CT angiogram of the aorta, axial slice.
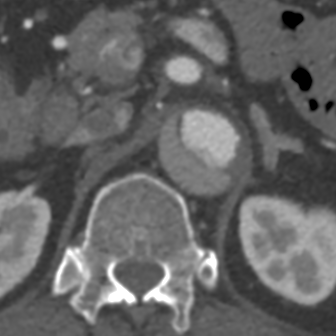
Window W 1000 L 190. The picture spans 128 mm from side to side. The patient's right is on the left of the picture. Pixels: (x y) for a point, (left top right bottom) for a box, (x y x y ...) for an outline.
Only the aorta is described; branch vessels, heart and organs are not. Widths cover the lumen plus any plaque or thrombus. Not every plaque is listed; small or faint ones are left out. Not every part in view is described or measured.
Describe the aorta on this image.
[{"segment": "aorta", "location": "(159 109 243 193)", "finding": "dissection, with two lumens", "size": "35 x 30 mm", "true lumen": "outline (186 109 218 113 230 123 237 138 235 156 227 166 211 170 195 152 183 149 180 124 181 112), on the left anterior side", "false lumen": "outline (166 122 179 150 202 169 209 169 221 176 238 172 239 177 227 189 217 193 189 191 170 175 161 159 159 136), along the right posterior wall, near 170 HU", "non-calcified wall material": "outline (240 145 243 162 239 170 228 175 217 173 218 168 228 166), on the left side, about 70 HU"}]